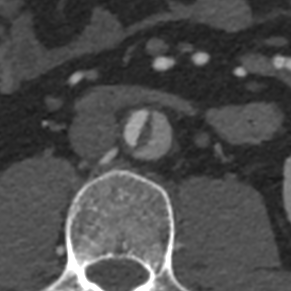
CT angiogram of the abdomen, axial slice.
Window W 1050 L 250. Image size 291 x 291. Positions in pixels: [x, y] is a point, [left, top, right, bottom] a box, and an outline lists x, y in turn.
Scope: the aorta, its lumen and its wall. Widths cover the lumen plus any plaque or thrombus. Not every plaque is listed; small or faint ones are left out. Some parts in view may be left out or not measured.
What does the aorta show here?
[{"segment": "abdominal aorta", "location": "[125, 111, 170, 156]", "finding": "dissection, with two lumens", "true lumen": "[134, 126], on the right anterior side, about 390 HU", "false lumen": "[161, 135], on the left side, near 230 HU"}]